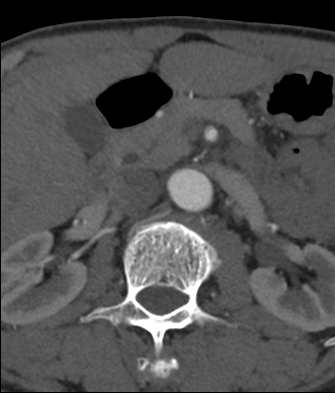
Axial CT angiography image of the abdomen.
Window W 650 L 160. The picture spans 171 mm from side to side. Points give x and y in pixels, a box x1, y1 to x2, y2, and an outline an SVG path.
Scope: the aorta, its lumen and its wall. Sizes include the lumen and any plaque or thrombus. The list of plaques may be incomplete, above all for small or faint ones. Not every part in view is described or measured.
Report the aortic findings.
[{"segment": "abdominal aorta", "location": "x1=168 y1=169 x2=211 y2=210", "finding": "no aneurysm, dissection or stenosis", "size": "short axis about 20 mm (oblique cut)"}]